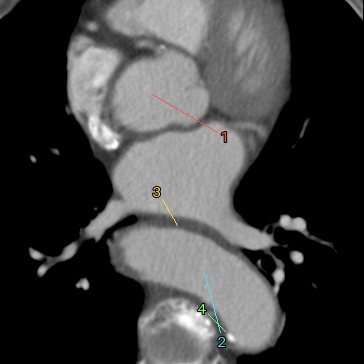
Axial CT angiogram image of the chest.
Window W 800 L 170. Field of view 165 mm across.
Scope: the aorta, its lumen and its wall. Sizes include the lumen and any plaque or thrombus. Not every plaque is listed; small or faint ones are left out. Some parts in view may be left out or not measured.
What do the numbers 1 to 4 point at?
1. Patent lumen of the proximal ascending aorta.
2. Patent lumen of the descending thoracic aorta.
3. Non-calcified wall material in the descending thoracic aorta.
4. Calcified plaque in the descending thoracic aorta.
No dissection or stenosis here. Atherosclerosis, with calcified plaque and non-calcified plaque or thrombus.